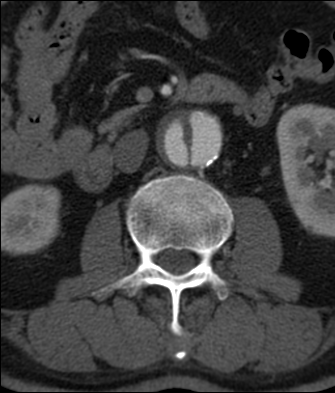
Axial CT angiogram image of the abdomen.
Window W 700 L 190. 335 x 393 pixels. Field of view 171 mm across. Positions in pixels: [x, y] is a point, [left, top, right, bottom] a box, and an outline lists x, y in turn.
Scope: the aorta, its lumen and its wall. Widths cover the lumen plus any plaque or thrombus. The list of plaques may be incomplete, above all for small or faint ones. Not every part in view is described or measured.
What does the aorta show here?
Abdominal aorta: [156, 110, 220, 168]
- finding: dissection
- size: about 32 mm across
- true lumen: [206, 136], along the left wall
- false lumen: [175, 148], on the right posterior side, near 270 HU
- non-calcified plaque or thrombus: outline [180, 110, 192, 111, 186, 117, 185, 123, 192, 129, 192, 144, 189, 147, 182, 139, 183, 128, 176, 118, 168, 125, 164, 134, 163, 146, 170, 161, 168, 163, 157, 148, 156, 134, 161, 122, 168, 115], along the right anterior wall, near 50 HU
- wall calcification: [209, 162], along the left posterior wall